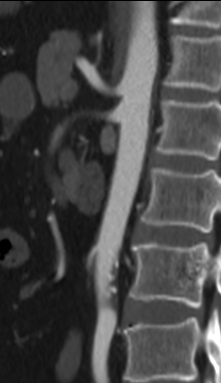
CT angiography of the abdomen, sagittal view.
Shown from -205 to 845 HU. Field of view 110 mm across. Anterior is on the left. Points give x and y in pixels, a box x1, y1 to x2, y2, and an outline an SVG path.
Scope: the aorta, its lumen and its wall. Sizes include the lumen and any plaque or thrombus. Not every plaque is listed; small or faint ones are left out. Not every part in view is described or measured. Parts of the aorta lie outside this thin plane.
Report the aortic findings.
Aorta from the diaphragm to the abdominal part outline M135 1H153L157 59L148 110L152 124L148 125L139 190L133 196L120 245L116 324L112 331L97 321L93 299L96 263L92 256L96 251L92 249V242L120 138L121 78Z: no aneurysm, dissection or stenosis, greatest width here about 16 mm. Non-calcified plaque or thrombus: (x=94, y=244); (x=113, y=299); (x=115, y=274).